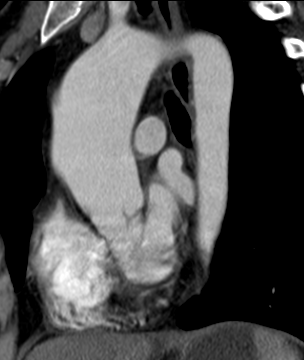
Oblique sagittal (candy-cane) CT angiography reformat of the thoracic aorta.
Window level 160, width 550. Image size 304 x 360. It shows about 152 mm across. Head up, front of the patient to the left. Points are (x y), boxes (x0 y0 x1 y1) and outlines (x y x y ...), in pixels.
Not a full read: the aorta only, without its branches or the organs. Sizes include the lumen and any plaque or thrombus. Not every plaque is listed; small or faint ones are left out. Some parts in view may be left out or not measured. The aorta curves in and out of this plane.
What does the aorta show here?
[{"segment": "aorta from the ascending part to the arch", "location": "(51 22 171 191)", "finding": "aneurysm", "size": "up to about 42 mm wide on this picture"},
{"segment": "aorta from the arch to the descending thoracic part", "location": "outline (201 33 216 38 225 48 231 62 233 77 228 112 226 201 215 242 209 253 204 253 197 244 199 187 197 185 193 60 186 51 179 53 178 50 171 55 173 42 178 45 188 36)", "finding": "not aneurysmal, dissected or narrowed", "size": "up to about 20 mm wide on this picture"}]